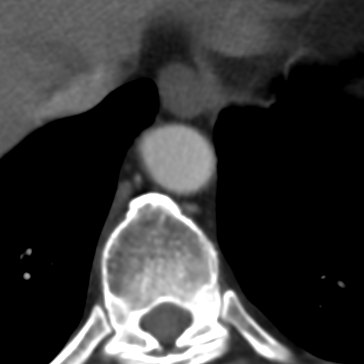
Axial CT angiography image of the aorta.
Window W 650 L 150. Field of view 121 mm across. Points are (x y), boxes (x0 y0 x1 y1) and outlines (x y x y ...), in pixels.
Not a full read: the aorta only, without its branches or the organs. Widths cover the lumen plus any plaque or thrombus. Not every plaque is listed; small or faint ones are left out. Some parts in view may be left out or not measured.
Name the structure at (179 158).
Contrast-filled lumen of the aorta.
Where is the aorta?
Outline (164 125 193 129 209 146 213 158 211 174 192 191 179 193 165 187 151 177 142 164 140 149 146 135).
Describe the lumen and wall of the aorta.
Contrast-filled lumen: near 230 HU.
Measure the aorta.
25 x 21 mm.
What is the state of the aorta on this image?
No aneurysm, dissection or stenosis.